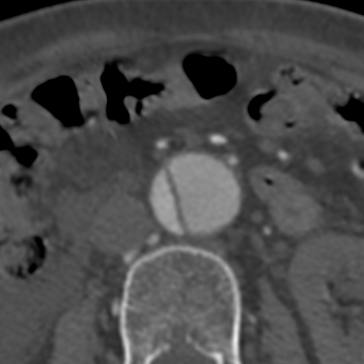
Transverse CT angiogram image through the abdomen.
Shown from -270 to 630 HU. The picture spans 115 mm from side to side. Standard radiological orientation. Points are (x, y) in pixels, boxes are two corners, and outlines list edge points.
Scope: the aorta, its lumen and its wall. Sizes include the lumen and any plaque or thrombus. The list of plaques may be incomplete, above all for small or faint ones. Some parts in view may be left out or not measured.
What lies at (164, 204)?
True lumen of the abdominal aorta.
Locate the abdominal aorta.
(152, 153)-(238, 233).
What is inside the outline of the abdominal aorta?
True lumen: outline (162, 169) (168, 177) (182, 233) (165, 228) (152, 207) (152, 183), along the right wall, near 290 HU. False lumen: outline (184, 153) (210, 155) (234, 175) (238, 185) (238, 211) (209, 233) (191, 233) (184, 222) (180, 196) (168, 169) (169, 162), on the left side, about 230 HU.
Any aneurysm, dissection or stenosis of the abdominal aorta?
Dissected, with a true and a false lumen.
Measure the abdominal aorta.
Diameter about 27 mm.